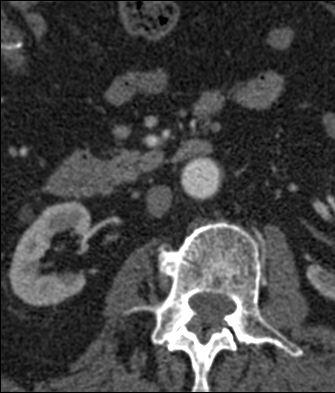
Transverse CT angiography image through the abdomen.
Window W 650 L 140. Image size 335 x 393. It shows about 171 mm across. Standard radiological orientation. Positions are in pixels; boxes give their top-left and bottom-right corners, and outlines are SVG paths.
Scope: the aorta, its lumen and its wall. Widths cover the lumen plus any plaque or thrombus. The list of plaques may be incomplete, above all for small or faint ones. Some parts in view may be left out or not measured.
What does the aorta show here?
Abdominal aorta: outline M194 159H210L219 169L218 186L215 192L207 197H194L185 190L182 184L183 169Z
- finding: no aneurysm, dissection or stenosis
- size: measuring 21 by 19 mm